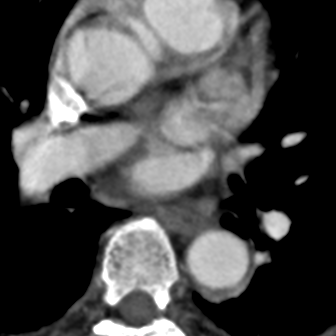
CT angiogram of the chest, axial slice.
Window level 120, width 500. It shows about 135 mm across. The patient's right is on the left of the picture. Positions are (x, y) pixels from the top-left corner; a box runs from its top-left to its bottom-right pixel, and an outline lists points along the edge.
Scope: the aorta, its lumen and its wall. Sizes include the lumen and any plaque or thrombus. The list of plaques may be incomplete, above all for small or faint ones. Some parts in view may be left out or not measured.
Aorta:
Proximal ascending aorta (68, 30)-(148, 101): single lumen, without aneurysm or stenosis, short axis about 26 mm (oblique cut).
Descending thoracic aorta (189, 234)-(245, 286): unremarkable, diameter about 22 mm.
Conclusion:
No aneurysm, dissection or stenosis here.